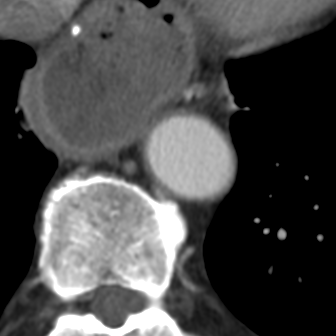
Transverse CT angiography image through the chest.
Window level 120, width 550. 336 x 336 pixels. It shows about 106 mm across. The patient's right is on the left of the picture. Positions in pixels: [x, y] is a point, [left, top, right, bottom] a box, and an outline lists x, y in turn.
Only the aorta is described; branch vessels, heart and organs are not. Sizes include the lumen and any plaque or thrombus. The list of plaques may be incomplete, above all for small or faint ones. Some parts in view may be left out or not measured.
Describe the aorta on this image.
Descending aorta: outline [174, 115, 193, 115, 209, 122, 226, 142, 232, 156, 232, 173, 217, 193, 204, 197, 176, 195, 146, 171, 142, 143, 155, 126]
- finding: no aneurysm, dissection or stenosis
- size: about 25 mm wide, cut at a slant